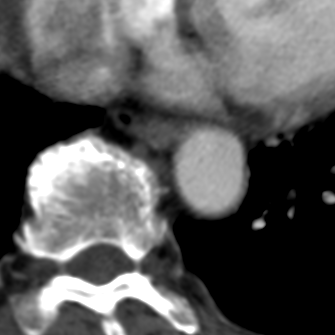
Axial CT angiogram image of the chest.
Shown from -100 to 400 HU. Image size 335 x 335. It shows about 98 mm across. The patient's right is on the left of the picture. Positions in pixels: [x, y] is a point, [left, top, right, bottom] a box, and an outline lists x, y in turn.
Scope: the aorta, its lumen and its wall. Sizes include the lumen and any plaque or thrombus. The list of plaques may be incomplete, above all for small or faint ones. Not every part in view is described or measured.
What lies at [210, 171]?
Contrast-filled lumen of the descending aorta.
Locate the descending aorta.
[178, 131, 241, 208].
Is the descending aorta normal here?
Single lumen, without aneurysm or stenosis.
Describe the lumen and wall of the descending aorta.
Contrast-filled lumen: near 240 HU.
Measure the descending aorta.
23 x 19 mm.